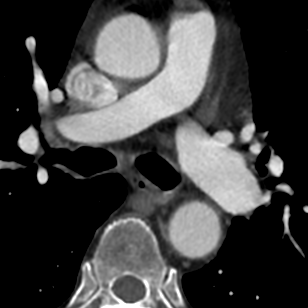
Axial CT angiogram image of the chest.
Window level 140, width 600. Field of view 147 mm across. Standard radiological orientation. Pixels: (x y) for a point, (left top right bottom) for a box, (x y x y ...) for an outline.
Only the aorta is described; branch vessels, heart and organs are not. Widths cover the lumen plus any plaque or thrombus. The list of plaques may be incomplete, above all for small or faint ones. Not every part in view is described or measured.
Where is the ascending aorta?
(94 16 159 78).
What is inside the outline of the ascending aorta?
Lumen: near 280 HU.
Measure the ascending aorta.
Measuring 32 by 30 mm.
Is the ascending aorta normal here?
No aneurysm, dissection or stenosis.
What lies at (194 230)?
Lumen of the descending aorta.
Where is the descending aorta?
(169 202 222 256).
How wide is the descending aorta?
26 x 25 mm.
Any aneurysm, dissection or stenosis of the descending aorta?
Single lumen, without aneurysm or stenosis.
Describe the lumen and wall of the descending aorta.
Lumen: near 260 HU.